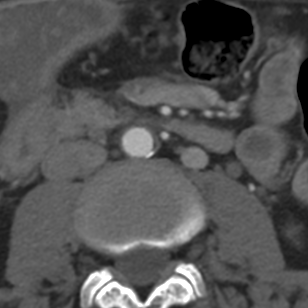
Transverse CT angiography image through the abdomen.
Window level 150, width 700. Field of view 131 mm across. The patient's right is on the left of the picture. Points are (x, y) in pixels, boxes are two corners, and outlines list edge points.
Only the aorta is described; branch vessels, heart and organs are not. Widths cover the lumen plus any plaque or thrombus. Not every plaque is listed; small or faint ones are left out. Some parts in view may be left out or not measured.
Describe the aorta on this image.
Abdominal aorta (123, 128)-(151, 157): single lumen, without aneurysm or stenosis, measuring 14 by 12 mm. Patent lumen: near 280 HU. Calcified plaque: (150, 153), on the left posterior side.